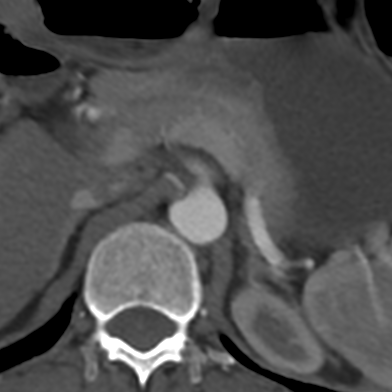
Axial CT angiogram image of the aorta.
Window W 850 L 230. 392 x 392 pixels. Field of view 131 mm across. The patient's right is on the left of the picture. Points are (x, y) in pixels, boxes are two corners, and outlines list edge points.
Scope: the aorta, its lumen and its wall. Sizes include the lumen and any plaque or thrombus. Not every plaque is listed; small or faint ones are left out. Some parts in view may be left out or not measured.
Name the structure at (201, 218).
Patent lumen of the aorta.
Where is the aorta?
Outline (200, 191) (211, 191) (219, 199) (225, 223) (214, 238) (194, 242) (172, 222) (172, 207).
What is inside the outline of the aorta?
Patent lumen: near 360 HU.
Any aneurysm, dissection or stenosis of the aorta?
Single lumen, without aneurysm or stenosis.
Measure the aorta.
Measuring 18 by 17 mm.